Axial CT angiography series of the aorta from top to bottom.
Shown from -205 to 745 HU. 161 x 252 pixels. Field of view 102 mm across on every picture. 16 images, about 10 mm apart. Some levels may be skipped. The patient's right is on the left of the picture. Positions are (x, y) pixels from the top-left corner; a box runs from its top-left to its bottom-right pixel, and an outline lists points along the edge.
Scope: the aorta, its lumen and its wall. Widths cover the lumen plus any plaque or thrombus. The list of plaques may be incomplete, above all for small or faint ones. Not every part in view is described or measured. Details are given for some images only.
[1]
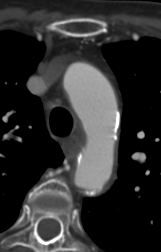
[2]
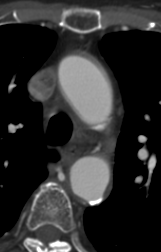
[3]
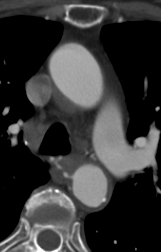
Image 3. Ascending aorta outline (67, 43) (76, 43) (84, 47) (99, 66) (102, 77) (102, 94) (99, 100) (89, 108) (84, 108) (71, 102) (49, 77) (49, 60) (51, 55) (60, 46): no aneurysm, dissection or stenosis, about 31 mm wide, cut at a slant. Descending aorta outline (84, 164) (91, 164) (98, 167) (106, 179) (105, 199) (97, 206) (89, 206) (82, 203) (73, 191) (73, 174): single lumen, without aneurysm or stenosis, about 22 mm wide, cut at a slant.
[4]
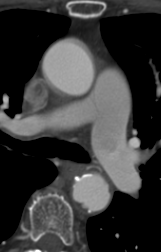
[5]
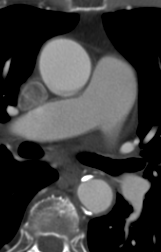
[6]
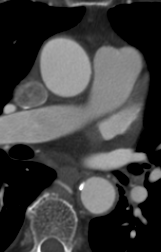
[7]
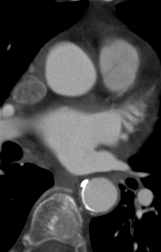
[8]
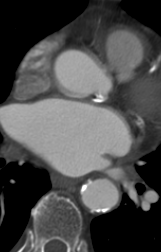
Image 7. Proximal ascending aorta outline (59, 42) (71, 42) (77, 45) (89, 55) (95, 66) (95, 80) (92, 86) (80, 95) (61, 96) (51, 89) (45, 78) (46, 55) (49, 49): not aneurysmal, dissected or narrowed, about 34 mm across. Descending aorta outline (93, 177) (106, 178) (116, 187) (116, 201) (106, 211) (91, 213) (84, 207) (82, 202) (79, 194) (79, 185) (85, 179): not aneurysmal, dissected or narrowed, diameter about 24 mm. Calcified plaque: (83, 183), along the right wall.
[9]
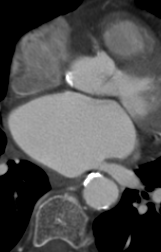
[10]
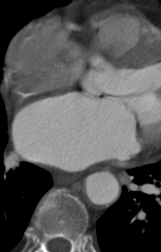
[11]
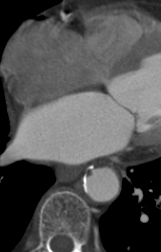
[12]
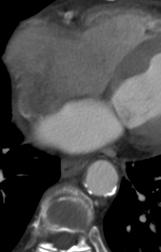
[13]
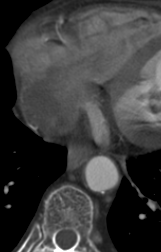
Image 12. Descending aorta outline (97, 160) (109, 162) (116, 171) (116, 192) (111, 196) (89, 194) (83, 186) (88, 167): single lumen, without aneurysm or stenosis, diameter about 23 mm. Calcified plaque: (86, 185), along the right wall; (90, 192), on the right posterior side; (113, 191), along the left posterior wall.
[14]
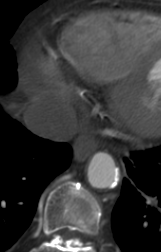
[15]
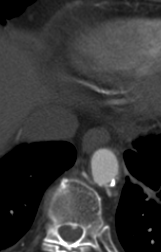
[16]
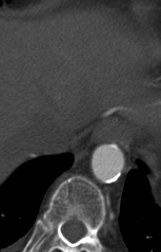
Image 15. Aorta outline (99, 149) (109, 149) (116, 157) (118, 173) (117, 182) (114, 186) (100, 186) (92, 180) (91, 160) (93, 154): no aneurysm, dissection or stenosis, short axis about 18 mm (oblique cut). Calcified plaque: (112, 183), on the left posterior side.
Conclusion:
Borderline calibre of the ascending aorta, seen from images 4 to 6. No dissection or stenosis on these images. Calcified plaque and non-calcified plaque or thrombus.